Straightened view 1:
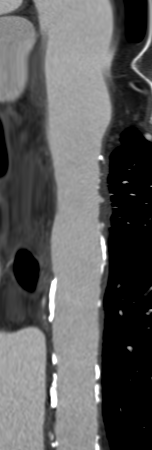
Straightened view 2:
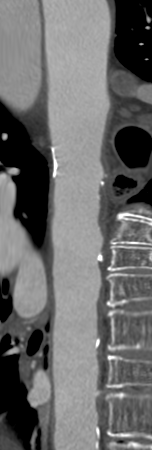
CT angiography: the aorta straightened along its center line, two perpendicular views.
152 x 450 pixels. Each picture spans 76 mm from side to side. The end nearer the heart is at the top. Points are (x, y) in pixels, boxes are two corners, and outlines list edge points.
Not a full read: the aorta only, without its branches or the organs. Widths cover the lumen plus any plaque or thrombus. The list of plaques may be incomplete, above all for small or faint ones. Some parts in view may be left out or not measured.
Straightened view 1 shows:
Aorta from the ascending part to the descending thoracic part: (32, 0)-(115, 449)
- finding: slightly wide in the ascending part (borderline), with no dissection or stenosis
- size: greatest width here about 36 mm
- calcified plaque: (52, 291); (53, 397); (54, 360); (97, 371); (97, 449); (103, 247)
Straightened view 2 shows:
Aorta from the ascending part to the descending thoracic part: (38, 0)-(110, 449)
- finding: not aneurysmal, dissected or narrowed
- size: up to about 32 mm wide on this picture
- calcified plaque: (55, 166); (97, 342); (98, 431)
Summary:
Borderline calibre of the proximal ascending aorta. Aortic wall calcification.